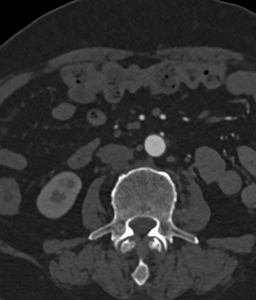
Axial CT angiogram image of the abdomen.
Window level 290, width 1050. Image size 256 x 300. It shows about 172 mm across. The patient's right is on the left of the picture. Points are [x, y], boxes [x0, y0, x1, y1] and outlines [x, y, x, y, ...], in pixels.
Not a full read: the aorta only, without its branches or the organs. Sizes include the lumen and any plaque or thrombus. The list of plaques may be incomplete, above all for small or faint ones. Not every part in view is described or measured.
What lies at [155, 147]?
Patent lumen of the abdominal aorta.
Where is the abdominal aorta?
[145, 135, 165, 156].
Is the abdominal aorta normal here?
Normal.
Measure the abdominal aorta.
About 15 mm across.
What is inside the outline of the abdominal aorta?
Patent lumen: near 450 HU.